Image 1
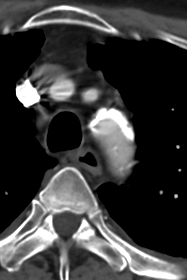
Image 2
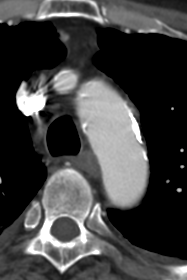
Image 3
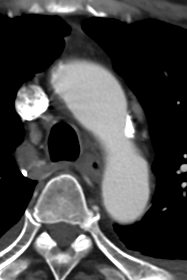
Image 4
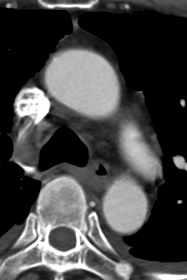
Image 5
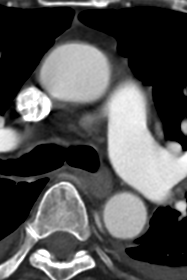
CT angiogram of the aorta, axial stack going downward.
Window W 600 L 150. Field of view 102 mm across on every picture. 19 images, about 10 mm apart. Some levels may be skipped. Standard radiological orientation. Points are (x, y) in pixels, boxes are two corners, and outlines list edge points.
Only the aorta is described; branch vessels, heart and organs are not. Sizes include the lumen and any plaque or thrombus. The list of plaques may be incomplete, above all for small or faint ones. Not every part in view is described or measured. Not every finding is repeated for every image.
Image 4. Ascending aorta (46, 51)-(117, 114): single lumen, without aneurysm or stenosis, about 32 mm wide, cut at a slant. Descending thoracic aorta (103, 180)-(145, 231): single lumen, without aneurysm or stenosis, 28 x 23 mm.
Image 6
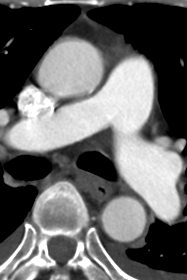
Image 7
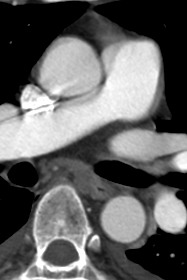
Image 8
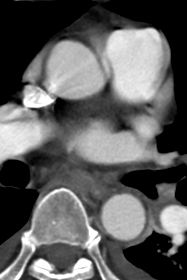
Image 8. Proximal ascending aorta (48, 42)-(102, 96): not aneurysmal, dissected or narrowed, measuring 33 by 27 mm. Descending thoracic aorta (102, 195)-(144, 238): not aneurysmal, dissected or narrowed, measuring 25 by 23 mm.
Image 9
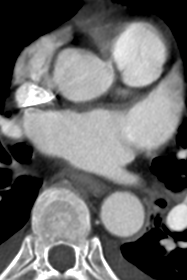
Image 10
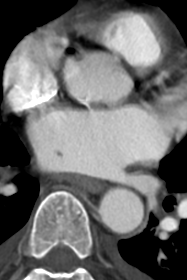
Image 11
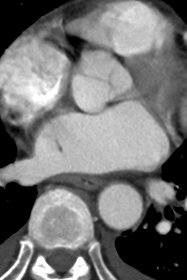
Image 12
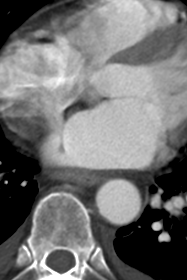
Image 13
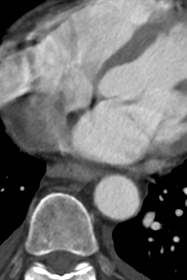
Image 13. Descending thoracic aorta (96, 176)-(138, 217): no aneurysm, dissection or stenosis, 25 x 23 mm.
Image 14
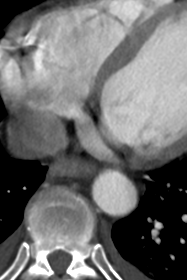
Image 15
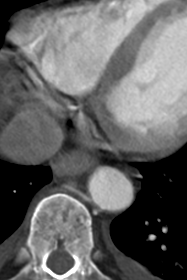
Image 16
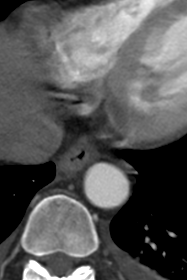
Image 14. Descending thoracic aorta (93, 171)-(134, 214): single lumen, without aneurysm or stenosis, diameter about 23 mm.
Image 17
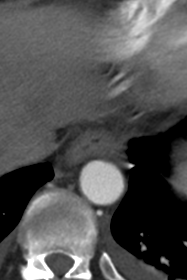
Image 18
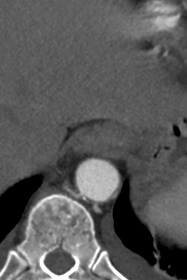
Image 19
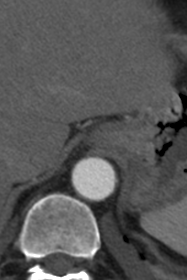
Image 17. Aorta (81, 161)-(122, 203): no aneurysm, dissection or stenosis, about 23 mm across.
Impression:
In the parts described, no aneurysm, dissection or stenosis on these images. Atherosclerosis, with calcified plaque.